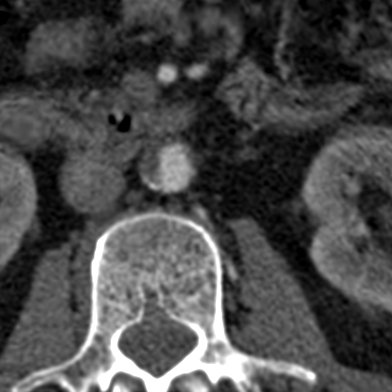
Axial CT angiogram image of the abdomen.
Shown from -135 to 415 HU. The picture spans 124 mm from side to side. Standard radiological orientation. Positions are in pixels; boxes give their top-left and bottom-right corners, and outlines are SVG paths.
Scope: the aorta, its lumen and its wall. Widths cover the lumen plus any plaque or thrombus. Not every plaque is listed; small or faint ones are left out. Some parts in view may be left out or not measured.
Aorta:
Abdominal aorta outline M171 145H184L191 152L193 171L178 190L152 188L141 175V158L152 147Z: thickened wall, lumen only mildly narrowed, measuring 18 by 15 mm. Contrast-filled lumen: outline M171 145L182 147L191 173L182 188L162 190L158 187L160 154Z, 60% of the cross-section. Non-calcified wall material: outline M152 147L161 148L157 182L141 175V158Z, along the right wall.
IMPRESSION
Wall thickening (plaque or thrombus) of the abdominal aorta.